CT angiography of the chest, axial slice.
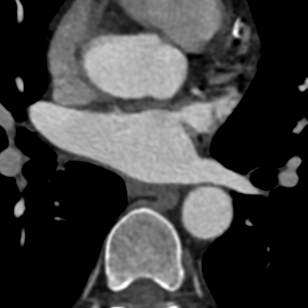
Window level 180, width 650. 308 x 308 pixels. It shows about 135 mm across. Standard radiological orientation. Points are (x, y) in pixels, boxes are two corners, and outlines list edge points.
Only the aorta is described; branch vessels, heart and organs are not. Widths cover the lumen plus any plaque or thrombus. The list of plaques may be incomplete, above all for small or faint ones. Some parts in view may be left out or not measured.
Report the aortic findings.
Proximal ascending aorta outline (138, 34) (155, 34) (161, 42) (178, 49) (185, 58) (185, 76) (171, 96) (114, 96) (102, 90) (86, 73) (83, 56) (94, 39) (101, 36): not aneurysmal, dissected or narrowed, about 28 mm wide, cut at a slant.
Descending aorta outline (198, 187) (216, 187) (229, 198) (231, 218) (228, 226) (220, 234) (212, 237) (198, 237) (184, 224) (184, 201): not aneurysmal, dissected or narrowed, 23 x 21 mm.